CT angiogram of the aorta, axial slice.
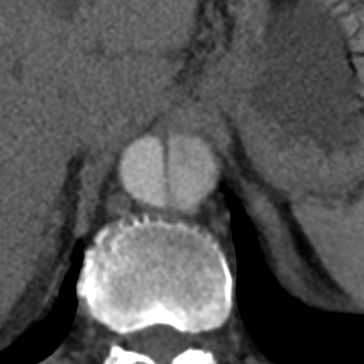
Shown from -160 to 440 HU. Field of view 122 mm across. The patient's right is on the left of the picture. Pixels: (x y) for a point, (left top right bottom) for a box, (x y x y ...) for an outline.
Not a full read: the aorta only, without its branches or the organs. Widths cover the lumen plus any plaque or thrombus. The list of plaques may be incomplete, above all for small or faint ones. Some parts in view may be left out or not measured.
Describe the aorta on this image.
Aorta (123 129 212 210): dissection, 30 x 28 mm. True lumen: outline (151 139 160 147 161 206 138 198 123 179 127 151 138 141), on the right side, about 230 HU. False lumen: outline (194 142 210 156 212 169 208 171 206 186 198 191 199 198 182 208 171 189 169 159 171 151 175 150 180 155 176 163 183 165 191 157 188 145), along the left wall, about 190 HU. Non-calcified wall material: outline (157 129 182 129 194 135 195 140 184 145 190 151 190 157 182 162 175 149 177 141 171 140 168 165 163 166 161 147 151 137), along the anterior wall, near 80 HU.